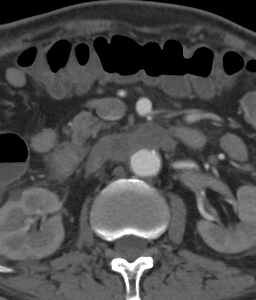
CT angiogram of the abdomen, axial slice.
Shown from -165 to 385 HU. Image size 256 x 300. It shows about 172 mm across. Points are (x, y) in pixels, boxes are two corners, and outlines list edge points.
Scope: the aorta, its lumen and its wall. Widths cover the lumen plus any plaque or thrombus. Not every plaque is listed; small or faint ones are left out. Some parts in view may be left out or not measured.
Findings:
Abdominal aorta (132, 150)-(159, 175): no aneurysm, dissection or stenosis, diameter about 18 mm.
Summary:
No aneurysm, dissection or stenosis here.